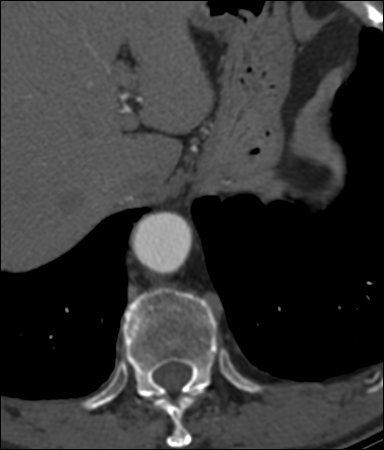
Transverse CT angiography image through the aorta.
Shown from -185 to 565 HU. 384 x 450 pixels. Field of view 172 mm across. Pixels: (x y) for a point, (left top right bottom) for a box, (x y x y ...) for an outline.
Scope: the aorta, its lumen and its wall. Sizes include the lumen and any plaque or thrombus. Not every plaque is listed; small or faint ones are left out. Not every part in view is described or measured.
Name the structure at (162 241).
Patent lumen of the aorta.
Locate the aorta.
(135 215 189 270).
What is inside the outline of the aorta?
Patent lumen: near 300 HU.
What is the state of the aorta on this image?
Single lumen, without aneurysm or stenosis.
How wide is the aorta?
About 25 mm across.